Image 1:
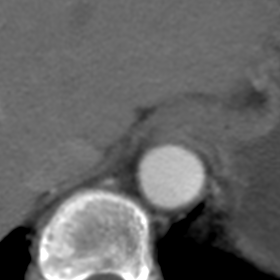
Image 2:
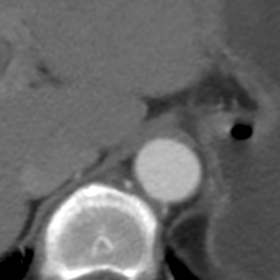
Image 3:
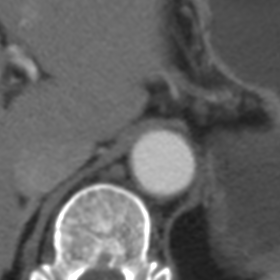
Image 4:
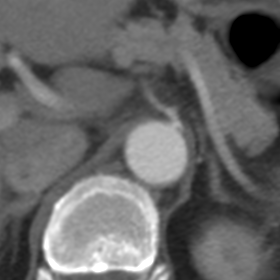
Axial CT angiography series of the aorta from top to bottom.
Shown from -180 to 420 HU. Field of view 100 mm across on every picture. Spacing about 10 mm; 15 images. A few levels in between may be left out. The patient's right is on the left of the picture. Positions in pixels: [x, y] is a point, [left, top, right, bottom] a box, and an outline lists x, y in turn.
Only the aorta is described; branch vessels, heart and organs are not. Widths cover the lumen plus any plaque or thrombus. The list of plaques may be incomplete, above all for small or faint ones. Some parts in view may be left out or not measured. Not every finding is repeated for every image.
Image 1. Aorta [142, 147, 203, 206]: no aneurysm, dissection or stenosis, 22 x 21 mm.
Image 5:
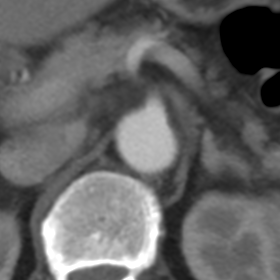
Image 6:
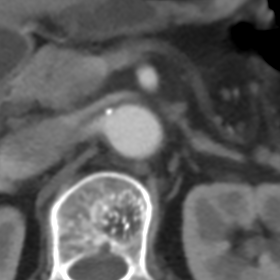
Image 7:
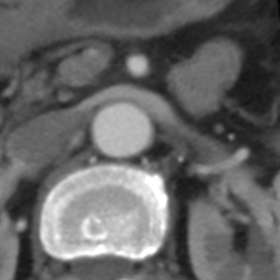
Image 6. Abdominal aorta [102, 105, 158, 155]: not aneurysmal, dissected or narrowed, short axis about 17 mm (oblique cut).
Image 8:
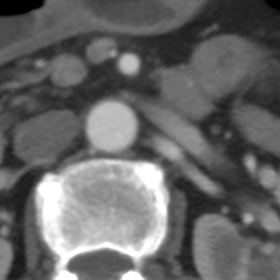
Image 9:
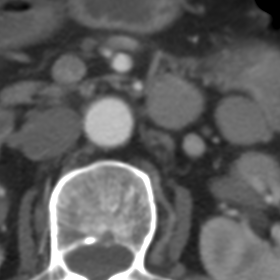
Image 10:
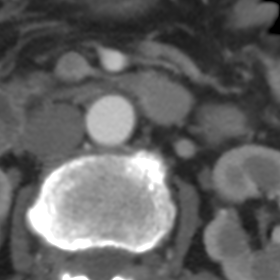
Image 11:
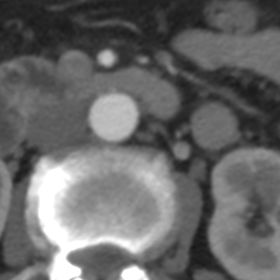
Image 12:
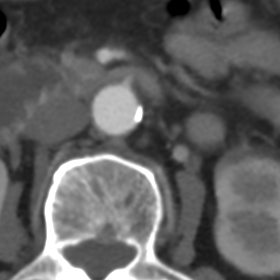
Image 9. Abdominal aorta [86, 100, 130, 144]: single lumen, without aneurysm or stenosis, 17 x 16 mm.
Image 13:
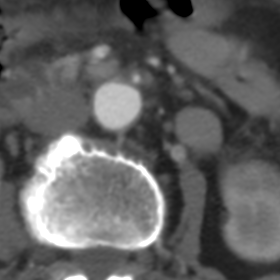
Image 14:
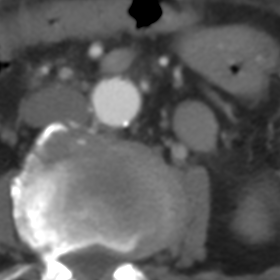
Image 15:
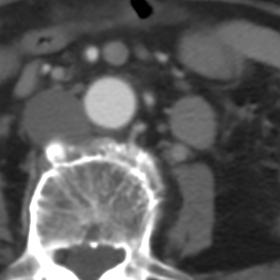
Image 13. Abdominal aorta [95, 83, 139, 127]: not aneurysmal, dissected or narrowed, measuring 17 by 16 mm.
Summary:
No aneurysm, dissection or stenosis on these images. Atherosclerosis, with calcified plaque.